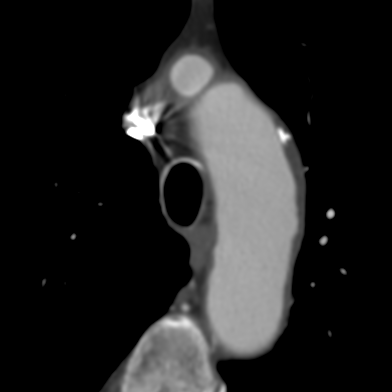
Axial CT angiography image of the upper chest.
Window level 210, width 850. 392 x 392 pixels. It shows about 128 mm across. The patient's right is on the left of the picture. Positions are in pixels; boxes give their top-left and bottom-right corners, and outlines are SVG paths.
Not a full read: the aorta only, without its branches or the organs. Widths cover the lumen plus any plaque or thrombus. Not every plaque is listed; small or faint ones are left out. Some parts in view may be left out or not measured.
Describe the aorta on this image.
[{"segment": "aortic arch", "location": "outline M190 59H203L217 82L236 84L281 121L298 175L296 230L289 241L281 313L273 335L252 352L225 346L208 316V281L218 241L216 191L196 134L194 105L173 84V74Z", "finding": "no aneurysm, dissection or stenosis", "size": "cut lengthwise, about 27 mm wide", "patent lumen": "near 330 HU"}]